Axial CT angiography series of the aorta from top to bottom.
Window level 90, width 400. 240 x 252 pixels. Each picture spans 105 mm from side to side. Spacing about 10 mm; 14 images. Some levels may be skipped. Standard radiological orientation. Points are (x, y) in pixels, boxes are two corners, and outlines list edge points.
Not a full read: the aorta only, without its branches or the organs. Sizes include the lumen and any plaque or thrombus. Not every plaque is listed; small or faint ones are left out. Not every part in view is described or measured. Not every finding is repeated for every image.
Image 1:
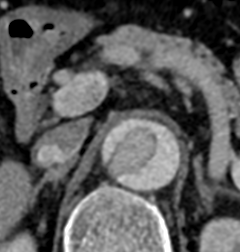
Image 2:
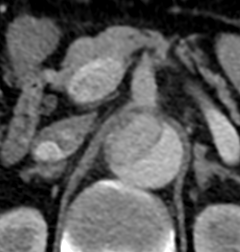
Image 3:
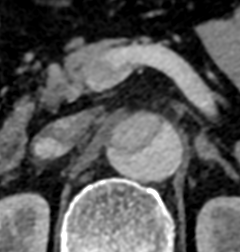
Image 2. Aorta outline (136, 104) (147, 105) (153, 118) (165, 122) (181, 142) (183, 154) (178, 172) (161, 186) (144, 187) (129, 183) (120, 179) (113, 170) (113, 148) (108, 142) (108, 136) (118, 133) (131, 121): dissected, with a true and a false lumen, 34 x 31 mm. True lumen: (147, 131), on the anterior side. False lumen: (158, 164), along the left posterior wall, about 170 HU.
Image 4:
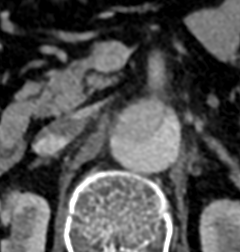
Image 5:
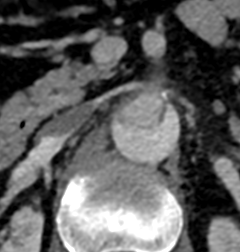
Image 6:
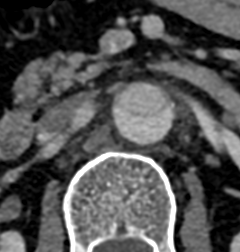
Image 6. Aorta outline (134, 84) (149, 84) (155, 87) (172, 107) (170, 127) (155, 141) (138, 143) (130, 140) (122, 135) (114, 122) (111, 98) (118, 91) (127, 90): dissection, about 26 mm across. True lumen: (144, 98), along the anterior wall. False lumen: (143, 129), on the posterior side, about 160 HU.
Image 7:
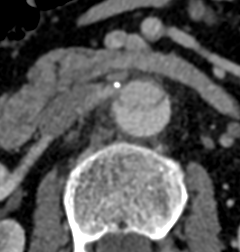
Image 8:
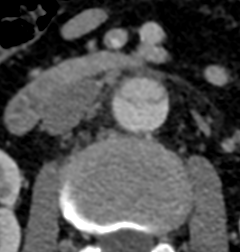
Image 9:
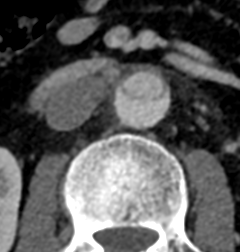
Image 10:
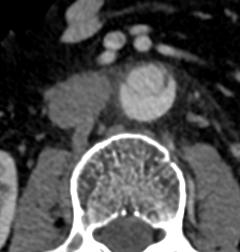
Image 10. Abdominal aorta outline (147, 65) (153, 65) (173, 81) (173, 100) (161, 115) (148, 120) (138, 120) (125, 112) (121, 101) (121, 87) (133, 70): dissection, with two lumens, about 24 mm across. True lumen: (146, 81), along the anterior wall. False lumen: (141, 108), on the posterior side, about 160 HU.
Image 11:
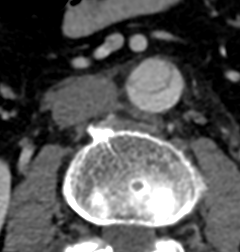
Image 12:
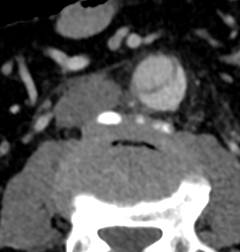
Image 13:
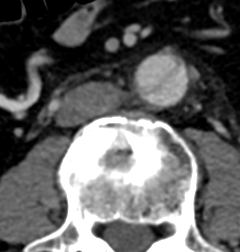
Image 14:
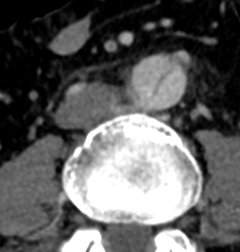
Image 12. Abdominal aorta outline (148, 58) (166, 58) (183, 71) (183, 96) (173, 109) (155, 109) (141, 100) (134, 82) (134, 74): dissection, with two lumens, 24 x 22 mm. True lumen: (155, 72), along the right anterior wall. False lumen: (173, 95), along the left posterior wall, near 160 HU.
Conclusion:
Dissection of the aorta, seen from images 1 to 14, widest on image 2 (short axis about 31 mm).